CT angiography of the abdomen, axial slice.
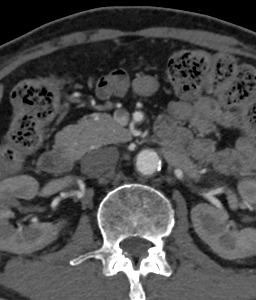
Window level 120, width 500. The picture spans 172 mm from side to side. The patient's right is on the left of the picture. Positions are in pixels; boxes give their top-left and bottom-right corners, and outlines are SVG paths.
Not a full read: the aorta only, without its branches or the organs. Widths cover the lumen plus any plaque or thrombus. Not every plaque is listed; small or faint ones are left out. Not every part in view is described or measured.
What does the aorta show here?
Abdominal aorta outline M143 150L154 151L161 160V168L150 177L141 176L134 167L135 158Z: not aneurysmal, dissected or narrowed, 19 x 18 mm. Contrast-filled lumen: outline M143 150L155 152L160 160L157 169L150 174H143L138 170L136 165L137 156Z, about 220 HU. Calcified plaque: (x=159, y=168), on the left side.